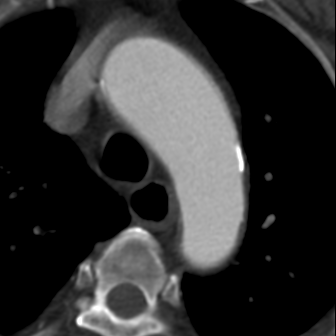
Axial CT angiogram image of the upper chest.
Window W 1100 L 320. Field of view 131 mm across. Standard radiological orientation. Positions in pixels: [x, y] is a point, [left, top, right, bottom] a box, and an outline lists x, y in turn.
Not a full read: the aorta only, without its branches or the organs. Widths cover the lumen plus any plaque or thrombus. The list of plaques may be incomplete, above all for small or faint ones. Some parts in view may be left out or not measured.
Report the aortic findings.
[{"segment": "aortic arch", "location": "outline [129, 37, 157, 37, 177, 46, 203, 67, 234, 114, 242, 153, 244, 220, 239, 225, 232, 249, 211, 267, 196, 267, 181, 251, 183, 225, 178, 220, 180, 203, 176, 198, 173, 179, 156, 153, 109, 107, 101, 91, 101, 70, 107, 55]", "finding": "partly aneurysmal", "size": "seen along its length, about 36 mm in width", "calcified plaque": "[241, 165]"}]